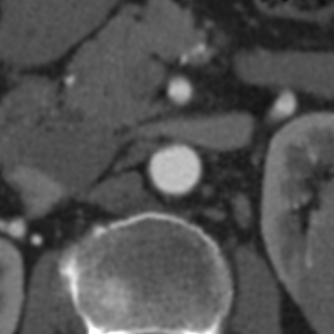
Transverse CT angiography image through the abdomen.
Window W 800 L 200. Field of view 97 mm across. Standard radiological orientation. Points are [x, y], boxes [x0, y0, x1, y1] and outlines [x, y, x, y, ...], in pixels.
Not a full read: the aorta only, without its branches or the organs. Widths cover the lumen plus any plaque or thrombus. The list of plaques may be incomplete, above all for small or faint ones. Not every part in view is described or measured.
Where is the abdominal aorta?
[151, 144, 198, 194].
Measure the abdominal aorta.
Diameter about 14 mm.
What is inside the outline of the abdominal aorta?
Patent lumen: about 390 HU.
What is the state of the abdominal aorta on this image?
Single lumen, without aneurysm or stenosis.